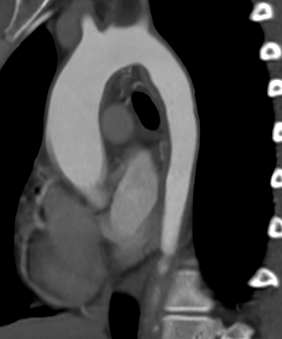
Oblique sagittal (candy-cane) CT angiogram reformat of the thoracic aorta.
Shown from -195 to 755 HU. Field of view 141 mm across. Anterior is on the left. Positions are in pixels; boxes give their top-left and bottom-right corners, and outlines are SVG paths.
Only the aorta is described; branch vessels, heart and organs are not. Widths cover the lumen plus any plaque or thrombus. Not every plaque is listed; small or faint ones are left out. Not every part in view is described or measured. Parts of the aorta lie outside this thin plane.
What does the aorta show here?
Aorta from the ascending part to the descending thoracic part: outline M94 23L99 32L143 23L170 52L190 88L196 140L175 243L167 255L162 248V223L173 145L167 108L145 66H121L104 83L98 104L100 153L95 157L106 168L102 184H73L47 141L54 86L83 32Z
- finding: not aneurysmal, dissected or narrowed
- size: greatest width here about 26 mm